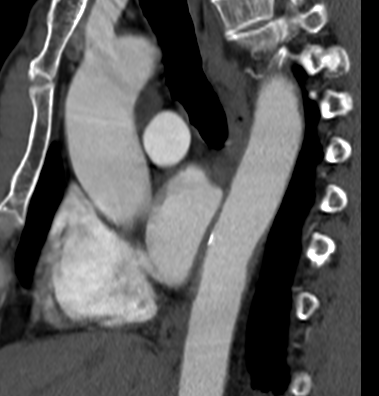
CT angiogram, oblique sagittal view along the aortic arch.
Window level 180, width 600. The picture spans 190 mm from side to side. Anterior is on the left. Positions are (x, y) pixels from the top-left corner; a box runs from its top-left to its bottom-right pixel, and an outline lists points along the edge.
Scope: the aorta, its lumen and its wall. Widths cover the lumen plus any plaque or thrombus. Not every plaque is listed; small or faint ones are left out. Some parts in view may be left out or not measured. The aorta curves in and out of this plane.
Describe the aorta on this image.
Aorta from the ascending part to the arch: (66, 25)-(154, 181)
- finding: single lumen, without aneurysm or stenosis
- size: greatest width here about 34 mm
Aorta from the descending thoracic part to the diaphragm: outline (279, 75) (292, 87) (301, 126) (282, 193) (259, 237) (249, 266) (250, 274) (245, 277) (239, 296) (224, 366) (222, 393) (179, 395) (191, 311) (198, 294) (208, 242) (222, 207) (231, 196) (232, 180) (253, 131) (262, 87) (270, 78)
- finding: no aneurysm, dissection or stenosis
- size: up to about 25 mm wide on this picture
- non-calcified plaque or thrombus: (250, 262)
- wall calcification: (211, 238)